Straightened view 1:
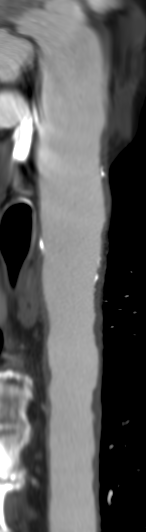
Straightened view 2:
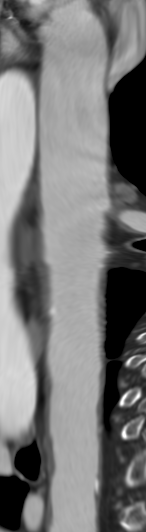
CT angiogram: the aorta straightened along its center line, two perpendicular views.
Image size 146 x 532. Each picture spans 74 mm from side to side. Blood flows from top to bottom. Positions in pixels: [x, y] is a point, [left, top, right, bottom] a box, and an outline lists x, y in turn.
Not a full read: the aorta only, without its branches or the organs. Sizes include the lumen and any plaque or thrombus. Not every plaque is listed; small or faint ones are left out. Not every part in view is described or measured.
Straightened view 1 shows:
Aorta from the ascending part to the descending thoracic part outline [70, 0, 78, 3, 83, 24, 98, 41, 108, 134, 109, 190, 102, 200, 111, 210, 100, 279, 95, 531, 50, 528, 42, 367, 49, 357, 43, 355, 41, 320, 49, 311, 36, 294, 44, 58, 39, 43, 55, 30]: slightly wide in the ascending part (borderline), with no dissection or stenosis, greatest width here about 35 mm. Non-calcified wall material: outline [39, 251, 43, 254, 41, 278, 45, 306, 39, 302, 36, 294, 38, 283, 36, 259]; outline [97, 381, 100, 383, 98, 387, 101, 401, 98, 414, 101, 419, 97, 434, 100, 448, 96, 462, 98, 488, 94, 493, 92, 459, 95, 447, 91, 401]; outline [98, 278, 101, 280, 103, 292, 102, 299, 99, 301, 99, 336, 101, 338, 99, 348, 102, 351, 100, 358, 93, 334, 95, 315, 93, 294]. Calcified plaque: [41, 244]; [96, 277]; [102, 173].
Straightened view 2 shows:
Aorta from the ascending part to the descending thoracic part [37, 0, 117, 531]: single lumen, without dissection or stenosis; this cut does not show the true width, greatest width here about 34 mm. Non-calcified wall material: [51, 467]; [101, 322].
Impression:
Borderline calibre of the ascending aorta. Atherosclerosis, with calcified plaque and non-calcified plaque or thrombus.